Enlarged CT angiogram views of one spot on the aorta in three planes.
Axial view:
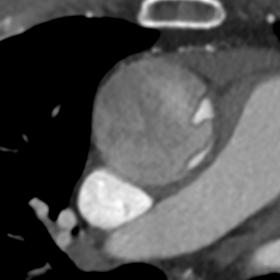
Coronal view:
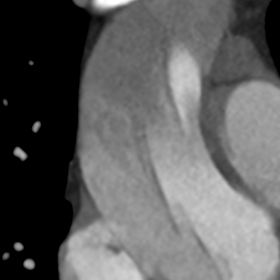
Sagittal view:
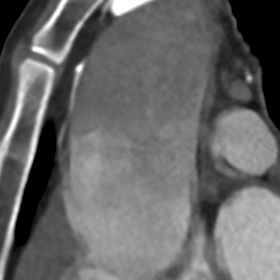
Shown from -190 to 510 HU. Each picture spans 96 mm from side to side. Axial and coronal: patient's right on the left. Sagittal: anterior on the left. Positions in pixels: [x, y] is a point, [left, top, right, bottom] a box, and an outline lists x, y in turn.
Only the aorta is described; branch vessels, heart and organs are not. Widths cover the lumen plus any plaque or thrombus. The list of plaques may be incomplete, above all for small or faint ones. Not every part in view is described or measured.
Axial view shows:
Ascending aorta outline [141, 60, 172, 62, 200, 82, 211, 105, 211, 133, 209, 151, 180, 178, 135, 186, 107, 166, 107, 158, 93, 131, 93, 108, 105, 82, 121, 68]: dissection, 43 x 41 mm. True lumen: [175, 107], on the left anterior side, about 200 HU. False lumen: [120, 94], along the right anterior wall, near 100 HU.
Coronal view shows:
Ascending aorta outline [139, 0, 231, 0, 227, 3, 233, 6, 227, 8, 235, 19, 225, 21, 212, 67, 202, 74, 198, 126, 146, 126, 143, 137, 141, 131, 135, 136, 130, 126, 118, 134, 110, 129, 103, 129, 101, 136, 95, 131, 82, 134, 82, 84, 94, 48, 117, 13]: dissected, with a true and a false lumen, up to about 38 mm wide on this picture. True lumen: [184, 80]. False lumen: [132, 58], about 90 HU.
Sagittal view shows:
Ascending aorta outline [154, 0, 202, 0, 200, 9, 221, 31, 214, 34, 220, 44, 208, 59, 208, 75, 196, 85, 202, 93, 194, 139, 172, 139, 156, 151, 133, 150, 130, 139, 72, 142, 74, 95, 94, 41]: dissected, though this cut is not the best view of it, greatest width here about 38 mm. True lumen: [96, 136]; [162, 134]. False lumen: [152, 58], near 90 HU.
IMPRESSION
Dissection of the ascending aorta. Stanford type A dissection, since it involves the ascending aorta.